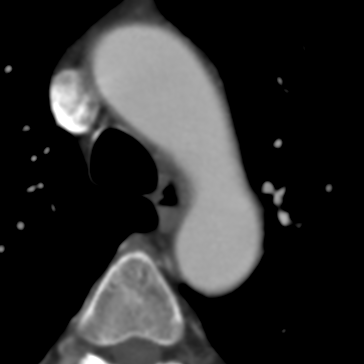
Axial CT angiography image of the upper chest.
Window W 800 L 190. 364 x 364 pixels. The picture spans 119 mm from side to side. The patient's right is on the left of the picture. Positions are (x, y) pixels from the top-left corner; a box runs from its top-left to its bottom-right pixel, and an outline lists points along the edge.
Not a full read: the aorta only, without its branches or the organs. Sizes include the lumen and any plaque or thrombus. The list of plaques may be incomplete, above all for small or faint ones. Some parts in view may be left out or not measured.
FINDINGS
Aortic arch outline (126, 26) (159, 28) (177, 38) (194, 55) (221, 104) (239, 176) (258, 223) (256, 257) (247, 272) (224, 289) (206, 291) (196, 287) (179, 266) (177, 237) (193, 202) (189, 176) (169, 152) (120, 115) (95, 84) (95, 48) (109, 32): not aneurysmal, dissected or narrowed, cut lengthwise, about 31 mm wide.
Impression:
No aneurysm, dissection or stenosis here.